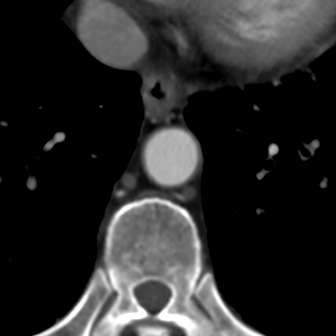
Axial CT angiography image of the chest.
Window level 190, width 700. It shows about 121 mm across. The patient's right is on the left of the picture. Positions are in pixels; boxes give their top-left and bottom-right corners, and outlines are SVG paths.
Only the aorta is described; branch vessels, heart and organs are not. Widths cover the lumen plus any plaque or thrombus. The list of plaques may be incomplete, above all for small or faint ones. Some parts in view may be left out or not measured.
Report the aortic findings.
Descending aorta x1=146 y1=131 x2=196 y2=184: single lumen, without aneurysm or stenosis, 20 x 18 mm.